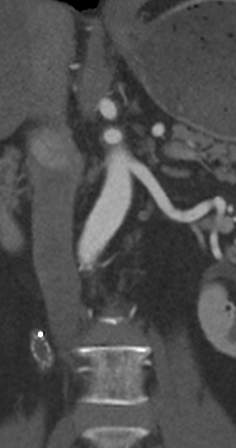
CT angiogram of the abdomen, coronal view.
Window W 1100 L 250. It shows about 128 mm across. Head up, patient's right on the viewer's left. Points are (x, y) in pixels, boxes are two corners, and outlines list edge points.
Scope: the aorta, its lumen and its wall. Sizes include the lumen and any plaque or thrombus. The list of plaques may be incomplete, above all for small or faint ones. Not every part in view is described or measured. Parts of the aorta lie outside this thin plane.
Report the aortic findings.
[{"segment": "abdominal aorta", "location": "outline (115, 153) (123, 153) (130, 162) (137, 164) (135, 170) (127, 172) (130, 197) (118, 226) (90, 261) (95, 269) (83, 270) (80, 266) (84, 266) (85, 262) (81, 260) (80, 243) (86, 223) (107, 184) (109, 165) (112, 155)", "finding": "no aneurysm, dissection or stenosis", "size": "cut off-center by this plane"}]